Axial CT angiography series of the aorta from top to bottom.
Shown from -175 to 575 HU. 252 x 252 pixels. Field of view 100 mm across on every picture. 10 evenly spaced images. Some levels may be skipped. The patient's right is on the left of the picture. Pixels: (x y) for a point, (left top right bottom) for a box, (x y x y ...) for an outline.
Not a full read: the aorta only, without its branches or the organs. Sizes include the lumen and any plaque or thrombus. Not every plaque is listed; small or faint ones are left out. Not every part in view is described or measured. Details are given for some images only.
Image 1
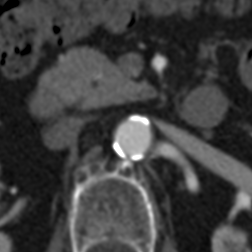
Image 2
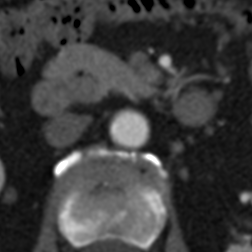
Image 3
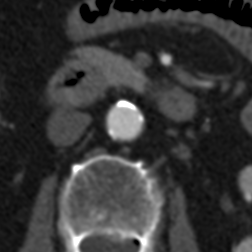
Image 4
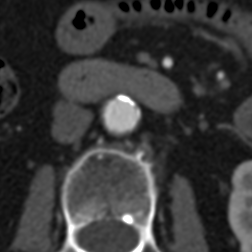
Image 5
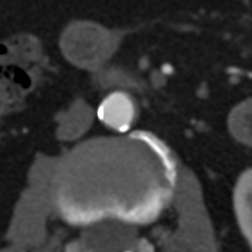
Image 2. Abdominal aorta (110 112 146 146): no aneurysm, dissection or stenosis, 15 x 14 mm.
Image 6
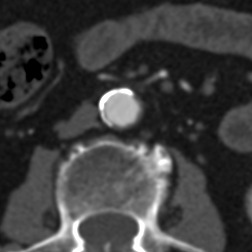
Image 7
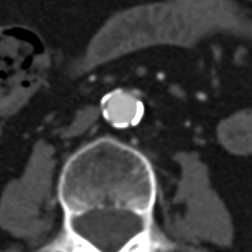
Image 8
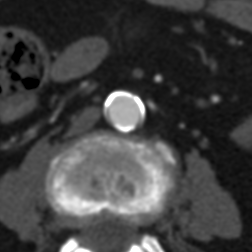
Image 6. Abdominal aorta (100 88 138 126): not aneurysmal, dissected or narrowed, about 16 mm across. Patent lumen: (122 110). Calcified plaque: (104 98), along the right anterior wall.
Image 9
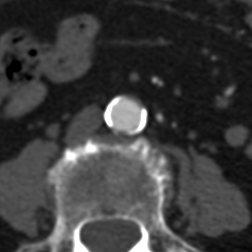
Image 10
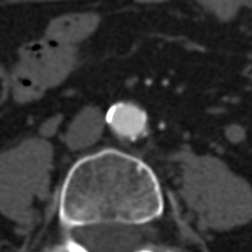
Image 9. Abdominal aorta (105 96 146 133): no aneurysm, dissection or stenosis, 17 x 14 mm. Patent lumen: (126 115). Calcified plaque: (107 117), along the right wall; (142 123), on the left side.
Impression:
No aneurysm, dissection or stenosis on these images. Atherosclerosis, with calcified plaque.